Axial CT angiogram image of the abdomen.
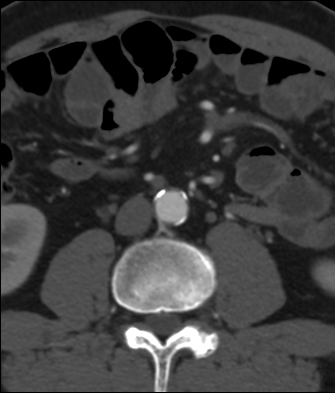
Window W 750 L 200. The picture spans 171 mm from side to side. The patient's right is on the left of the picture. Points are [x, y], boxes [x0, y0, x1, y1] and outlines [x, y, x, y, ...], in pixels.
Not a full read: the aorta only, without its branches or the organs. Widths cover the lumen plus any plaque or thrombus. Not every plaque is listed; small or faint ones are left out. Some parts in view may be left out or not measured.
Aorta:
Abdominal aorta [156, 191, 188, 223]: no aneurysm, dissection or stenosis, about 18 mm across. Contrast-filled lumen: outline [168, 191, 180, 193, 186, 204, 186, 211, 175, 223, 161, 221, 156, 213, 156, 202], about 300 HU. Calcified plaque: [161, 193], along the right anterior wall; [181, 220], on the left posterior side; [184, 196], on the left anterior side.
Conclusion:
No aneurysm, dissection or stenosis here. Atherosclerosis, with calcified plaque.